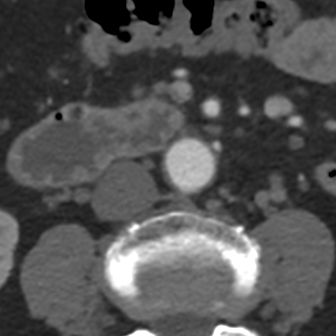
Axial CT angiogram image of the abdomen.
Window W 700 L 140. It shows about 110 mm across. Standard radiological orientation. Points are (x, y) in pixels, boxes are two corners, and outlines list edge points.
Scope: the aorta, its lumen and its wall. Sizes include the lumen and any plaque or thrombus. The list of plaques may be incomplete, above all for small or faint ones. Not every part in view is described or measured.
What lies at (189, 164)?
Patent lumen of the abdominal aorta.
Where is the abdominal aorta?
Outline (182, 140) (200, 142) (212, 156) (210, 177) (193, 190) (177, 186) (166, 167) (166, 154).
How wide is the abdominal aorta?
About 16 mm across.
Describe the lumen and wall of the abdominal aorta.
Patent lumen: near 290 HU.
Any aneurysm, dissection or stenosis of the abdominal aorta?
Single lumen, without aneurysm or stenosis.